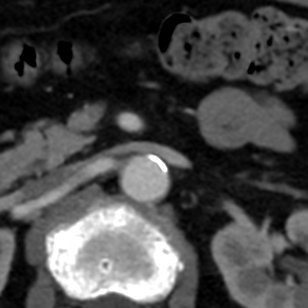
CT angiogram of the abdomen, axial slice.
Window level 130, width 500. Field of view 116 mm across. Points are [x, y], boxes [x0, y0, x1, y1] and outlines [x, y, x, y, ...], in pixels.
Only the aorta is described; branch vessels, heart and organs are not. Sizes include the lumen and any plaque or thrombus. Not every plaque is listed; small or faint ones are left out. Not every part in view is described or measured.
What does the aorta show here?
Abdominal aorta [121, 154, 168, 202]: not aneurysmal, dissected or narrowed, diameter about 18 mm. Patent lumen: near 210 HU. Calcified plaque: [162, 165], along the left anterior wall.